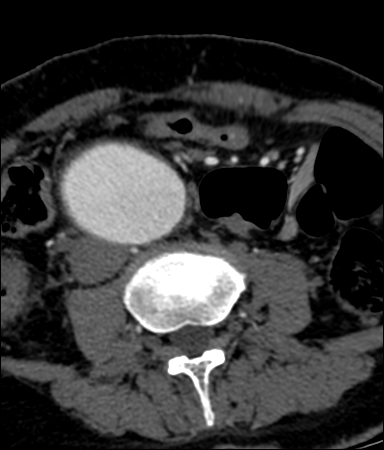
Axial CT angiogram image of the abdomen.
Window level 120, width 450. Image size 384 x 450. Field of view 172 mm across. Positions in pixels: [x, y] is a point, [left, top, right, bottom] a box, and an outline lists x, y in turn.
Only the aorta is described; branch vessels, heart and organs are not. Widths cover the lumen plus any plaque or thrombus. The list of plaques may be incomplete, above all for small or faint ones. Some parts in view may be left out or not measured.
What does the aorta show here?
Abdominal aorta: [62, 144, 185, 243]
- finding: aneurysm
- size: measuring 57 by 44 mm
- lumen: about 220 HU